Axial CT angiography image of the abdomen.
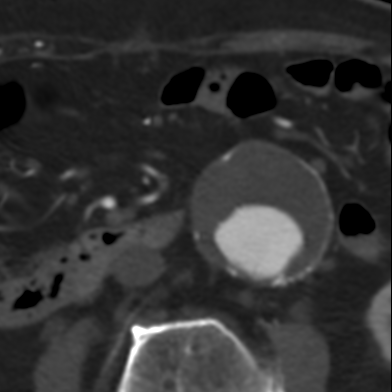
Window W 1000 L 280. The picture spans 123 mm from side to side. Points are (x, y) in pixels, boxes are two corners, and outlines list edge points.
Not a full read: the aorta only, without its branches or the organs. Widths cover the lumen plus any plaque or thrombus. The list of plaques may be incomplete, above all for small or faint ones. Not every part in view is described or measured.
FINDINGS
Abdominal aorta outline (233, 148) (269, 148) (286, 157) (301, 148) (309, 148) (329, 163) (333, 207) (329, 213) (327, 245) (307, 271) (286, 284) (257, 282) (228, 273) (198, 241) (194, 222) (198, 187) (205, 174): aneurysmal, measuring 46 by 43 mm. Contrast-filled lumen: outline (239, 208) (271, 208) (295, 223) (302, 242) (287, 259) (279, 276) (250, 273) (232, 262) (219, 246) (216, 239) (219, 226), on the posterior side. Non-calcified wall material: (245, 275), on the posterior side; outline (240, 148) (275, 150) (301, 163) (323, 189) (329, 208) (327, 245) (315, 252) (299, 271) (290, 271) (285, 264) (303, 237) (296, 223) (278, 209) (239, 207) (218, 226) (214, 238) (229, 259) (224, 268) (198, 241) (200, 232) (194, 222) (198, 187) (224, 155) (237, 155).
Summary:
Aneurysm of the abdominal aorta. Non-calcified plaque or thrombus.